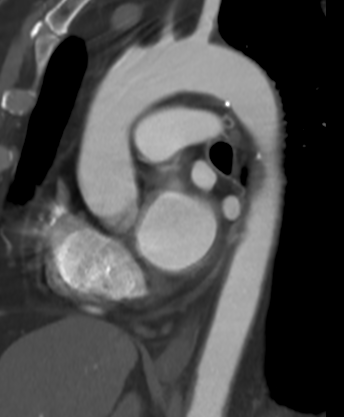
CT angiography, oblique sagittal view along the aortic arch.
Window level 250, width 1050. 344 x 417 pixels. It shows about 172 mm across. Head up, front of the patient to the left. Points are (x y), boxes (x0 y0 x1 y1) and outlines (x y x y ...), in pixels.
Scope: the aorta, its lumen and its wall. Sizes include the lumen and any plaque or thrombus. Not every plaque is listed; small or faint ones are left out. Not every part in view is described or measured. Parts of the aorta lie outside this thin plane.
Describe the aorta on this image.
Aorta from the ascending part to the diaphragm (80 41 280 416): not aneurysmal, dissected or narrowed, greatest width here about 26 mm. Non-calcified wall material: (259 175), about 70 HU. Calcified plaque: (227 103).